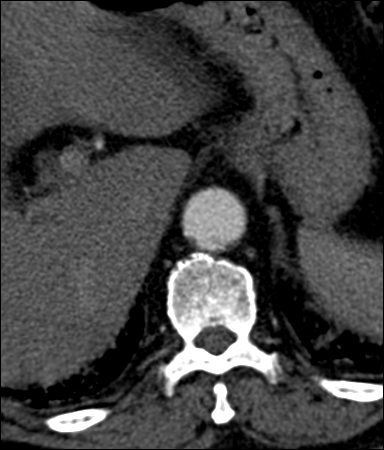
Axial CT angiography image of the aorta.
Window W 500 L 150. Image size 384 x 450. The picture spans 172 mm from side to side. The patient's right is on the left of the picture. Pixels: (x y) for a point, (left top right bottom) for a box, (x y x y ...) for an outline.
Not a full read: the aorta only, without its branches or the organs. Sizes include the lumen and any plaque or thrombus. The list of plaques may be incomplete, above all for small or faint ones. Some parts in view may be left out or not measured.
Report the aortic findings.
Aorta: (183 189 243 251)
- finding: no aneurysm, dissection or stenosis
- size: measuring 28 by 27 mm